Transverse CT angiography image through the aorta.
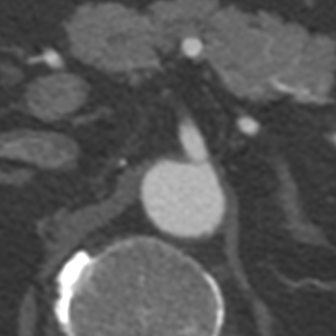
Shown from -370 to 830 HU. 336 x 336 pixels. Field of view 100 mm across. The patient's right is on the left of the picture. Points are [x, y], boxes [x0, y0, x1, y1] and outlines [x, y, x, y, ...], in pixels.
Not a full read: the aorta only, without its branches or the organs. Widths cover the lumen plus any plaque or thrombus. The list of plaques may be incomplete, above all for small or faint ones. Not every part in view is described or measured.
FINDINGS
Aorta [145, 163, 220, 233]: no aneurysm, dissection or stenosis, measuring 24 by 21 mm. Lumen: near 460 HU.
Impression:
No aneurysm, dissection or stenosis here.